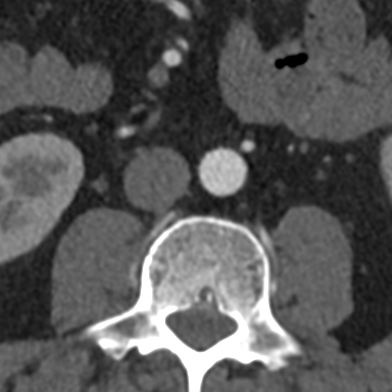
CT angiogram of the abdomen, axial slice.
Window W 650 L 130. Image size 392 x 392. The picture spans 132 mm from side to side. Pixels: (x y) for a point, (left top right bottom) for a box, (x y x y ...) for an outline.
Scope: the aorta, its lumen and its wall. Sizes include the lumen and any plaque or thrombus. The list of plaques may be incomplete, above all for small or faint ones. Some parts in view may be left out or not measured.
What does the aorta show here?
Abdominal aorta: (201 151 243 194)
- finding: normal
- size: 15 x 14 mm